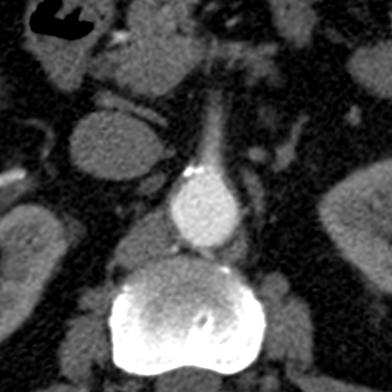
Transverse CT angiography image through the abdomen.
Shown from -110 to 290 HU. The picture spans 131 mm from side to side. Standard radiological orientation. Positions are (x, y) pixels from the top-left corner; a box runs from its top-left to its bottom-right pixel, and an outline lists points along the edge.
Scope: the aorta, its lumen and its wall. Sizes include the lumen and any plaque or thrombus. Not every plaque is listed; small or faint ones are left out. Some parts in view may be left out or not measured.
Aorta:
Abdominal aorta (170, 168)-(237, 247): not aneurysmal, dissected or narrowed, about 24 mm across. Patent lumen: about 220 HU. Wall calcification: (188, 171), on the right anterior side.
Conclusion:
No aneurysm, dissection or stenosis here. Atherosclerosis, with calcified plaque.